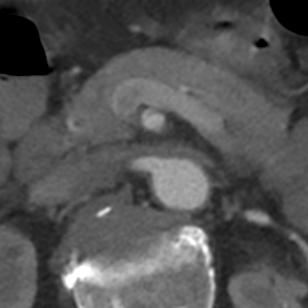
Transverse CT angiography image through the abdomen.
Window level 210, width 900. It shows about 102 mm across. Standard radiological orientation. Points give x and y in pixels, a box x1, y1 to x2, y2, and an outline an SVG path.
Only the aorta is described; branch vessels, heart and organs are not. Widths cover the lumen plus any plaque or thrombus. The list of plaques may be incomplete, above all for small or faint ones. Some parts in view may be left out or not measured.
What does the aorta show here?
Abdominal aorta x1=154 y1=158 x2=207 y2=208: single lumen, without aneurysm or stenosis, measuring 19 by 16 mm.